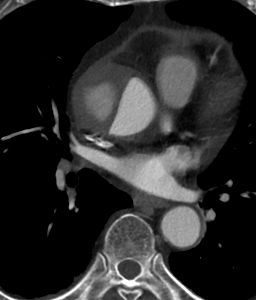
CT angiogram of the chest, axial slice.
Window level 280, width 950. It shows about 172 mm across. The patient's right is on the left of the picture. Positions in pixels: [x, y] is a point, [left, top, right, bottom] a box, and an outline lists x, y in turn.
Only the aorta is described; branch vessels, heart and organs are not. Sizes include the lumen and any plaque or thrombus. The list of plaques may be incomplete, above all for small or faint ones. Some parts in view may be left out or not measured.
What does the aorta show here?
Proximal ascending aorta outline [101, 66, 120, 68, 131, 76, 138, 78, 150, 90, 156, 109, 152, 119, 140, 131, 129, 135, 114, 135, 105, 130, 94, 128, 80, 116, 75, 104, 77, 85, 85, 74]: dissection, with two lumens, measuring 56 by 44 mm. True lumen: outline [133, 77, 138, 78, 152, 94, 152, 100, 156, 105, 152, 119, 143, 129, 133, 134, 110, 134, 109, 131, 118, 113, 122, 94, 129, 80], on the left posterior side, near 430 HU. False lumen: [100, 99], on the right side, near 240 HU. Non-calcified wall material: [112, 76], on the right anterior side, near 50 HU.
Descending thoracic aorta outline [177, 207, 188, 207, 192, 209, 199, 222, 198, 236, 193, 243, 186, 246, 178, 246, 167, 241, 162, 230, 162, 220, 164, 216]: no aneurysm, dissection or stenosis, about 26 mm across. Patent lumen: about 400 HU.
Stanford type A dissection, since it involves the ascending aorta.